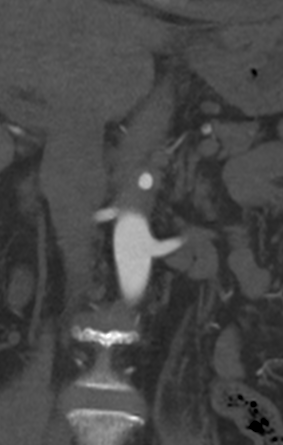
Coronal CT angiography reformat of the abdominal aorta.
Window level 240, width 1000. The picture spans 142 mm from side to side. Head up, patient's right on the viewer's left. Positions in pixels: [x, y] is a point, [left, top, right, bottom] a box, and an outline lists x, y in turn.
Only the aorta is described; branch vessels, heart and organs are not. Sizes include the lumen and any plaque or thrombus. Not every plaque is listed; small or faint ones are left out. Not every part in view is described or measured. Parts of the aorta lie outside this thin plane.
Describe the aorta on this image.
Abdominal aorta [112, 166, 162, 200]: non-enhancing wall thickening beside the lumen, only partly in this plane. Lumen: outline [144, 171, 152, 176, 149, 188, 140, 188, 138, 184], near 450 HU. Wall thickening: [127, 190]; [158, 172].
Abdominal aorta outline [109, 209, 131, 211, 133, 214, 144, 216, 150, 235, 166, 247, 159, 255, 151, 256, 147, 280, 135, 298, 127, 298, 121, 288, 113, 242, 114, 227, 118, 216, 104, 218, 104, 211]: no aneurysm, dissection or stenosis, up to about 20 mm wide on this picture.